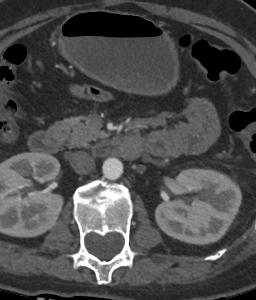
Axial CT angiography image of the abdomen.
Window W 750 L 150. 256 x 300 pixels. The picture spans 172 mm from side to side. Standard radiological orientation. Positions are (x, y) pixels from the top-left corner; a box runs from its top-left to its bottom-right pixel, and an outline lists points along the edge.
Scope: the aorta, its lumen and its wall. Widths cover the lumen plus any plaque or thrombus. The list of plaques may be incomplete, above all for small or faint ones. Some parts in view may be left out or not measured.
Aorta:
Abdominal aorta (103, 158)-(122, 179): single lumen, without aneurysm or stenosis, 15 x 13 mm.
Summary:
No aneurysm, dissection or stenosis here.